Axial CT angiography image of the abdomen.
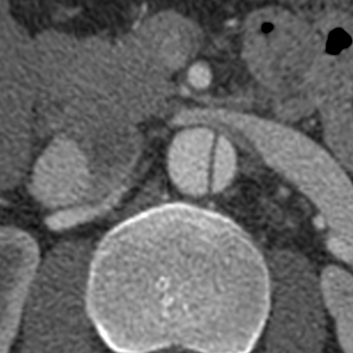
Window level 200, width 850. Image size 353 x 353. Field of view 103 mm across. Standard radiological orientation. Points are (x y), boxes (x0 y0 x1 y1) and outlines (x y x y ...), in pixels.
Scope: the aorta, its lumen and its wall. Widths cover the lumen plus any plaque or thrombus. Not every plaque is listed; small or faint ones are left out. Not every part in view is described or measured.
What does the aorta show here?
[{"segment": "abdominal aorta", "location": "(169 128 235 194)", "finding": "dissected, with a true and a false lumen", "size": "about 20 mm across", "true lumen": "outline (220 135 233 147 235 170 219 191 213 191 215 147), along the left wall", "false lumen": "outline (195 128 207 128 213 134 208 159 200 163 207 172 202 194 183 191 169 175 169 149 181 133), on the right side, near 340 HU"}]